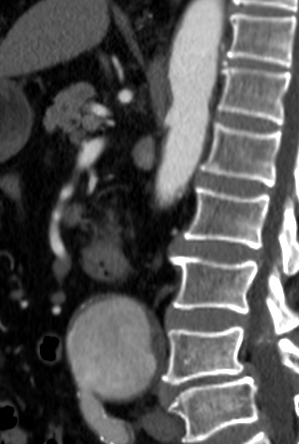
CT angiogram of the abdomen, sagittal view.
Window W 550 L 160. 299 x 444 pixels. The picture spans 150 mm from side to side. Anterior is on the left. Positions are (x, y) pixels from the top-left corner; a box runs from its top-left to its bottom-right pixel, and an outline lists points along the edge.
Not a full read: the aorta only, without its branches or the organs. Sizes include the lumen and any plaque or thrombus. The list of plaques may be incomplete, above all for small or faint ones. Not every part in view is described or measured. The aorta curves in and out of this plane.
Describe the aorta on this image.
Aorta from the descending thoracic part to the abdominal part outline (196, 0) (220, 0) (222, 8) (220, 31) (225, 41) (217, 55) (211, 90) (215, 103) (205, 125) (205, 149) (181, 194) (161, 202) (153, 190) (163, 161) (158, 152) (169, 133) (165, 119) (171, 104) (169, 50): not aneurysmal, dissected or narrowed, up to about 24 mm wide on this picture. Non-calcified wall material: (210, 103); (222, 40).
Abdominal aorta (66, 295)-(165, 399): aneurysmal dilatation, up to about 47 mm wide on this picture. Non-calcified wall material: (80, 313); (96, 301); outline (129, 297) (138, 297) (146, 310) (153, 311) (153, 321) (157, 325) (156, 329) (162, 335) (163, 362) (159, 367) (164, 372) (141, 394) (139, 392) (146, 386) (158, 366) (149, 346) (150, 330) (144, 312) (140, 305) (129, 301).